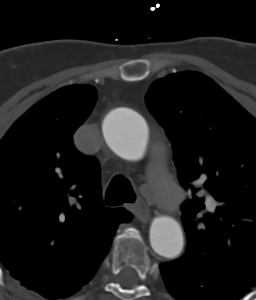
Transverse CT angiogram image through the chest.
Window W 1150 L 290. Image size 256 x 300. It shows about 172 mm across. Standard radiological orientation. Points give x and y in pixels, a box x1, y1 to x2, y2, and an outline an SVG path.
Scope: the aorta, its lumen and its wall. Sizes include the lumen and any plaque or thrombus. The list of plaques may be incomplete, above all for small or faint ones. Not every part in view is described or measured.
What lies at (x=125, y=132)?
Patent lumen of the ascending aorta.
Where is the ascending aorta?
x1=102 y1=108 x2=147 y2=159.
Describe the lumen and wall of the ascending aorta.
Patent lumen: near 490 HU.
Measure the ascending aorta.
Short axis about 29 mm (oblique cut).
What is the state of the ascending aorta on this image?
No aneurysm, dissection or stenosis.
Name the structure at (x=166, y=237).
Patent lumen of the descending aorta.
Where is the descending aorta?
x1=150 y1=217 x2=182 y2=256.
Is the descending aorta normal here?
Not aneurysmal, dissected or narrowed.
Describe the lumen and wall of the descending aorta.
Patent lumen: near 460 HU.
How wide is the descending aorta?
Short axis about 22 mm (oblique cut).